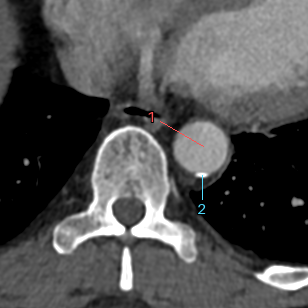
Transverse CT angiogram image through the chest.
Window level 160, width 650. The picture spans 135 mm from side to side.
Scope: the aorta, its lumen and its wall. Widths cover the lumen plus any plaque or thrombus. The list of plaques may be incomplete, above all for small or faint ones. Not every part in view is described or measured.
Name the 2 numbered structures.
1. Patent lumen of the descending aorta.
2. Calcified plaque in the descending aorta.
No aneurysm, dissection or stenosis here. Atherosclerosis, with aortic wall calcification.